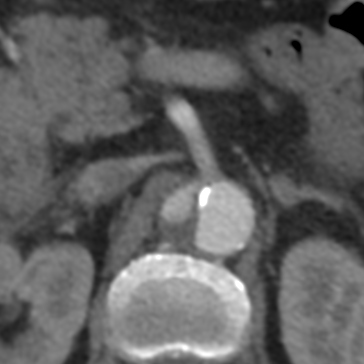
Axial CT angiogram image of the abdomen.
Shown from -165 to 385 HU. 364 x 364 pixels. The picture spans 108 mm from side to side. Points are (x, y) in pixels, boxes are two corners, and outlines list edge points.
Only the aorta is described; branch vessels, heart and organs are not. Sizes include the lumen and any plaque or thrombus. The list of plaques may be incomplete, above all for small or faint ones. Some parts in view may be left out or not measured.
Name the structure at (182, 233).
Non-calcified wall material in the abdominal aorta.
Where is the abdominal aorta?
(162, 173)-(252, 256).
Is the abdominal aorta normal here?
Dissected, with a true and a false lumen.
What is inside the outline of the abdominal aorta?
True lumen: outline (223, 181) (230, 182) (249, 199) (252, 230) (233, 242) (235, 249) (230, 254) (213, 254) (203, 249) (198, 213) (210, 208), on the left side. False lumen: outline (195, 182) (203, 184) (198, 192) (191, 192) (191, 208) (184, 219) (165, 218) (164, 202) (177, 189), on the right anterior side, near 180 HU. Non-calcified wall material: outline (193, 207) (197, 209) (193, 242) (203, 252) (201, 256) (184, 252) (167, 235) (163, 224) (166, 220) (183, 221), along the right posterior wall. Wall calcification: (203, 198), along the anterior wall.
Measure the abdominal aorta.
About 26 mm across.